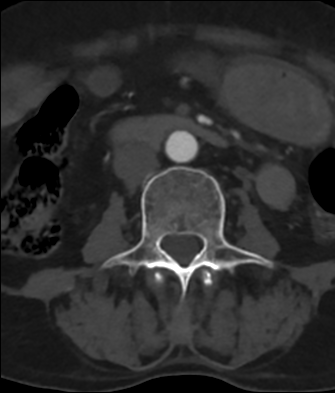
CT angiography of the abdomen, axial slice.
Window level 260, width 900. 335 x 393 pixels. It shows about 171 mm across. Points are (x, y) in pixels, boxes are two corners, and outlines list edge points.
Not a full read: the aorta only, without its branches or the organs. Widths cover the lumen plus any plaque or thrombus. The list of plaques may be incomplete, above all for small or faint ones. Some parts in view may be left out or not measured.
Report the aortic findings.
Abdominal aorta: (168, 128)-(195, 160)
- finding: not aneurysmal, dissected or narrowed
- size: measuring 16 by 14 mm